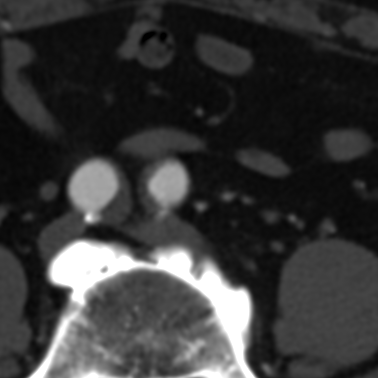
CT angiogram of the lower abdomen, axial slice.
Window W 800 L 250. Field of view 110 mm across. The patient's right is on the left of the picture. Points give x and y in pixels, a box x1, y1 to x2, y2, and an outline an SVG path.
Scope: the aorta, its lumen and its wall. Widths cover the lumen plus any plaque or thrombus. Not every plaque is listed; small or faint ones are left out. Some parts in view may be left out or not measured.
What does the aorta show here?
Left iliac artery: outline M162 160H177L187 174V191L176 205H163L145 187V172Z
- finding: not aneurysmal, dissected or narrowed
- size: about 13 mm across